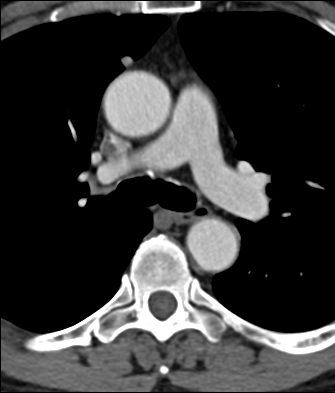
CT angiography of the chest, axial slice.
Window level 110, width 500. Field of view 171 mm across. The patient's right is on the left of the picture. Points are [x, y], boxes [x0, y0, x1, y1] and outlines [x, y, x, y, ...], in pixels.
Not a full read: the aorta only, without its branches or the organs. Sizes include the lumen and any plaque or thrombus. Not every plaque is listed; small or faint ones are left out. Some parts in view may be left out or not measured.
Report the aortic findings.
Ascending aorta outline [130, 72, 143, 72, 154, 76, 168, 90, 168, 113, 156, 129, 146, 134, 123, 134, 106, 117, 105, 96, 109, 86, 116, 79]: no aneurysm, dissection or stenosis, about 33 mm across.
Descending aorta outline [203, 219, 220, 221, 235, 236, 235, 256, 222, 269, 205, 269, 190, 260, 187, 236, 191, 228]: not aneurysmal, dissected or narrowed, 27 x 25 mm. Lumen: near 230 HU.